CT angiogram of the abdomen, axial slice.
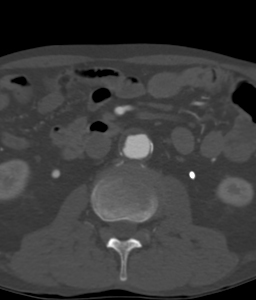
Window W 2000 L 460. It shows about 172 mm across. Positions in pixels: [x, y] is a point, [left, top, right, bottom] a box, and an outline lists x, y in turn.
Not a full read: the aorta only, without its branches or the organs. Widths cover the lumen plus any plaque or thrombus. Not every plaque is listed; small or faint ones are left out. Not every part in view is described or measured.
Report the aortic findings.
Abdominal aorta [120, 130, 152, 160]: single lumen, without aneurysm or stenosis, about 22 mm across. Patent lumen: outline [136, 134, 145, 134, 147, 136, 151, 142, 151, 151, 144, 157, 130, 158, 126, 156, 122, 150, 127, 136]. Non-calcified wall material: [130, 132], on the right anterior side, about 40 HU.